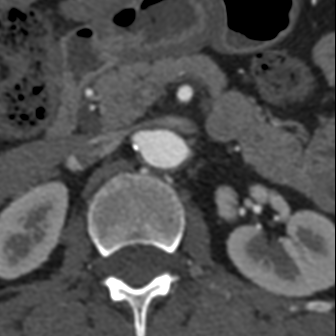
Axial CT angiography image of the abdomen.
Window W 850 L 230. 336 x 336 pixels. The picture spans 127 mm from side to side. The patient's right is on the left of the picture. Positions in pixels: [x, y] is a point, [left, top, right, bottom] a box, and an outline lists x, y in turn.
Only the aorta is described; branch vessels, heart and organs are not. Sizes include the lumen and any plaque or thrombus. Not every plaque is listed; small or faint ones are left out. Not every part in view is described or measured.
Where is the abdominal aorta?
[136, 129, 188, 167].
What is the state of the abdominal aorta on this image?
No aneurysm, dissection or stenosis.
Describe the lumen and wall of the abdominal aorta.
Contrast-filled lumen: near 450 HU. Wall calcification: [136, 147], on the right side.
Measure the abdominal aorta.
Short axis about 14 mm (oblique cut).